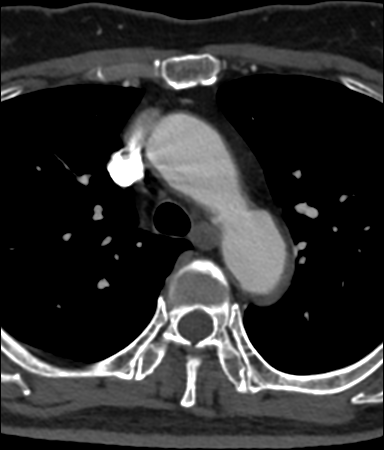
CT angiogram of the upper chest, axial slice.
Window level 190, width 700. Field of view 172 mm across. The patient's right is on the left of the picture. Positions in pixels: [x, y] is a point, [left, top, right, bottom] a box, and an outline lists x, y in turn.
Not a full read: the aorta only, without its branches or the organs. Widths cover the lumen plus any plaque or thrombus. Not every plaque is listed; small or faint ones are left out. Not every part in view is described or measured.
Aorta:
Aortic arch outline [174, 114, 192, 117, 218, 135, 233, 165, 236, 189, 245, 207, 270, 217, 284, 245, 284, 258, 278, 279, 266, 291, 244, 288, 228, 266, 224, 224, 215, 218, 212, 209, 181, 195, 155, 173, 147, 156, 146, 141, 163, 119]: no aneurysm, dissection or stenosis, seen along its length, about 30 mm in width. Contrast-filled lumen: about 280 HU.
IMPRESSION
No aneurysm, dissection or stenosis here.